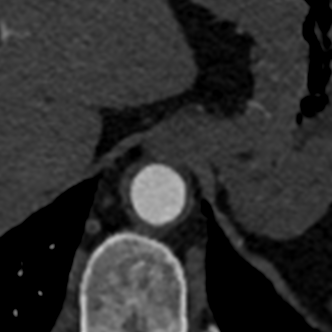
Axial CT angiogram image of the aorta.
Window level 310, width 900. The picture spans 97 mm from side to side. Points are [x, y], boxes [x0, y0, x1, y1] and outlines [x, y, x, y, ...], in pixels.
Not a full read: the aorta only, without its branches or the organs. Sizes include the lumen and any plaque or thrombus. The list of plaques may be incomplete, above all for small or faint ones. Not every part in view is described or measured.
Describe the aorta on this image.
[{"segment": "aorta", "location": "outline [147, 166, 170, 168, 184, 185, 180, 213, 165, 223, 144, 220, 132, 203, 132, 181]", "finding": "unremarkable", "size": "17 x 15 mm"}]